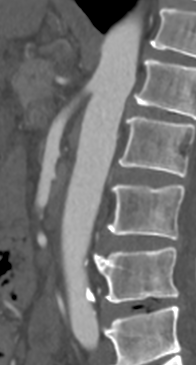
CT angiogram of the abdomen, sagittal view.
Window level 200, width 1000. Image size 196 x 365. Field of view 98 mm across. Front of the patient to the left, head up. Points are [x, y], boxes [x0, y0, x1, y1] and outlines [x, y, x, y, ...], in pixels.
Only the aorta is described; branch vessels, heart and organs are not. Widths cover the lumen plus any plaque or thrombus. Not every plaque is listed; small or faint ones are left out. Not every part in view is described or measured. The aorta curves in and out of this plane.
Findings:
Aorta from the diaphragm to the abdominal part outline [129, 18, 140, 29, 135, 81, 117, 125, 116, 145, 82, 260, 88, 262, 84, 269, 98, 336, 78, 339, 71, 327, 63, 264, 63, 215, 83, 117, 93, 94, 90, 80, 106, 36]: no aneurysm, dissection or stenosis, up to about 20 mm wide on this picture. Calcified plaque: [90, 296].
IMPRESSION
No aneurysm, dissection or stenosis here. Atherosclerosis, with calcified plaque.